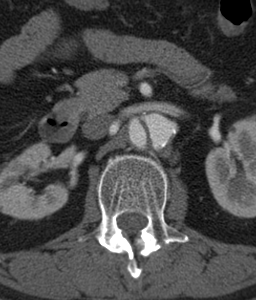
Axial CT angiography image of the abdomen.
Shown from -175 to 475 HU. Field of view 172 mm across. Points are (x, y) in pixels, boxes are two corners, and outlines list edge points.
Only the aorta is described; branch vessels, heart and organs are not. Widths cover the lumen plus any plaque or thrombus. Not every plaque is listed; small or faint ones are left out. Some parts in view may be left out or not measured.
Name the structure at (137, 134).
False lumen of the abdominal aorta.
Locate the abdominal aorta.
(126, 112)-(173, 152).
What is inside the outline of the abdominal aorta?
True lumen: (160, 129), on the left side. False lumen: (137, 134), on the right side, near 250 HU. Non-calcified plaque or thrombus: (143, 123), on the right anterior side; (148, 148), along the right posterior wall. Calcified plaque: (163, 144), on the left posterior side.
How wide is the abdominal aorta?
32 x 27 mm.
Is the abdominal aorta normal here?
Dissected, with a true and a false lumen.